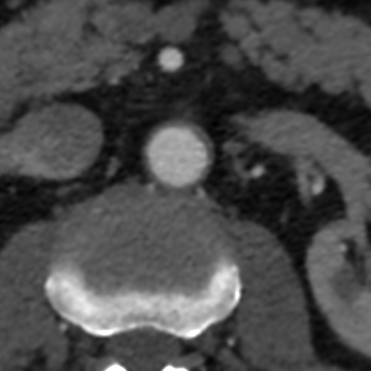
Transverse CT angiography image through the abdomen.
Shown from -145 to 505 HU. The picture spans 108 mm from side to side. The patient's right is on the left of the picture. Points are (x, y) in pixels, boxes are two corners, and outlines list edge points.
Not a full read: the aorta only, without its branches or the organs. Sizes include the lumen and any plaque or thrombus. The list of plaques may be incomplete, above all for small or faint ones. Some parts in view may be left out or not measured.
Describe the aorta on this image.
Abdominal aorta: outline (167, 123) (186, 123) (196, 128) (210, 147) (210, 165) (205, 175) (186, 189) (168, 189) (158, 184) (144, 165) (146, 142)
- finding: not aneurysmal, dissected or narrowed
- size: measuring 20 by 20 mm
- contrast-filled lumen: (181, 155), near 270 HU